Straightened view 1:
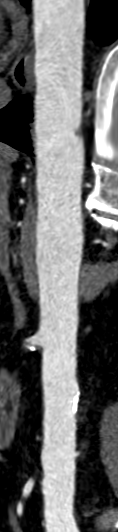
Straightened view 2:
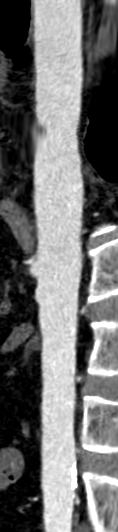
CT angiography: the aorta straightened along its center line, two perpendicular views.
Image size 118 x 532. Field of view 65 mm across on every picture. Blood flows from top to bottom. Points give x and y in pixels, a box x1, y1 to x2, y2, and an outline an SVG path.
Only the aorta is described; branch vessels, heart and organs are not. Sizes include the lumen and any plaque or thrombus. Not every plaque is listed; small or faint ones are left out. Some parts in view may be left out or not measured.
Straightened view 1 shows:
Aorta from the descending thoracic part to the abdominal part outline M35 0H82L83 10L80 117L73 131L81 141L83 156L74 340L78 401L71 409L75 412L71 502L75 526L70 531H47L40 482L45 476L41 458L45 390L44 348L34 339L42 318L36 260Z: single lumen, without aneurysm or stenosis, up to about 26 mm wide on this picture. Wall calcification: (x=75, y=399).
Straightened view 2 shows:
Aorta from the descending thoracic part to the abdominal part outline M35 0H79L80 4L81 86L75 137L82 193L72 411L77 479L70 487L75 495L70 531H46L44 522V339L36 297L38 277L30 270L38 258L39 245L35 155L39 136L47 131L36 111Z: single lumen, without aneurysm or stenosis, up to about 25 mm wide on this picture. Wall calcification: (x=74, y=480).
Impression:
No aneurysm, dissection or stenosis here. Aortic wall calcification.